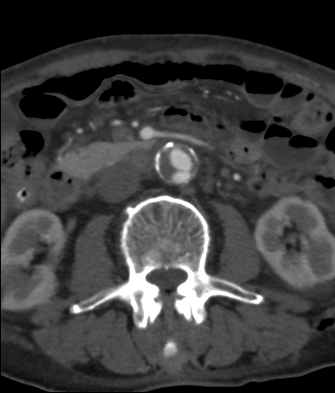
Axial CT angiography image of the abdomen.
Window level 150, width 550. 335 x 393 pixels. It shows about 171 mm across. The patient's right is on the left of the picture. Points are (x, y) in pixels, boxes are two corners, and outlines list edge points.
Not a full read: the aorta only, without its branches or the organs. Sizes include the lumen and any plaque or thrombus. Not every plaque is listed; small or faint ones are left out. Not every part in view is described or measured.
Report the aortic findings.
Abdominal aorta (155, 140)-(197, 185): non-enhancing wall thickening beside a narrowed lumen, diameter about 23 mm. Lumen: outline (173, 149) (178, 149) (189, 159) (189, 177) (186, 181) (174, 180) (174, 175) (183, 170) (177, 168) (172, 162) (170, 154), on the left posterior side, taking 30% of the vessel's area, about 260 HU. Wall thickening: (167, 171), along the right posterior wall; (181, 147), on the left anterior side; (194, 163), on the left side. Calcified plaque: (158, 156), along the right wall; (169, 144), on the anterior side.